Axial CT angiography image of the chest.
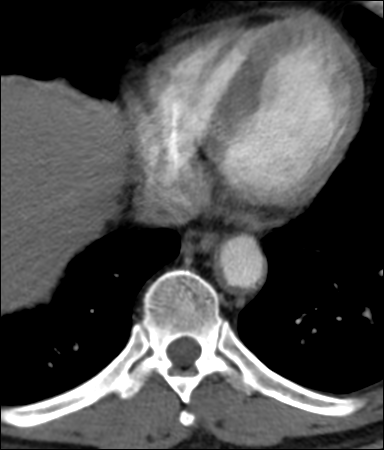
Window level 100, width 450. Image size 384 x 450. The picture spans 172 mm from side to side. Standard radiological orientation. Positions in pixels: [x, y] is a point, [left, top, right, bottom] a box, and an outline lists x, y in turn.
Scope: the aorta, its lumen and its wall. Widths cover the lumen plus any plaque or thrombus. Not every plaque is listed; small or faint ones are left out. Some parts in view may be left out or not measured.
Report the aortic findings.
Descending aorta: [213, 234, 264, 296]
- finding: single lumen, without aneurysm or stenosis
- size: 28 x 23 mm
- lumen: outline [237, 237, 249, 237, 261, 256, 261, 274, 254, 282, 254, 286, 228, 284, 225, 278, 221, 265, 222, 248]
- non-calcified wall material: outline [216, 252, 219, 252, 219, 264, 228, 285, 254, 288, 260, 277, 263, 277, 263, 285, 248, 296, 236, 296, 226, 291, 216, 281, 213, 273, 213, 258], on the posterior side